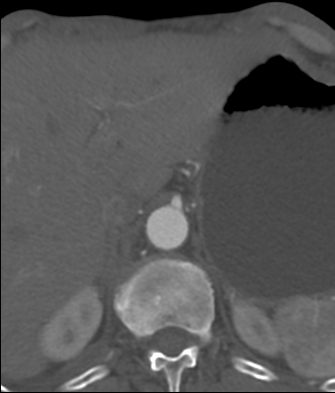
Axial CT angiography image of the abdomen.
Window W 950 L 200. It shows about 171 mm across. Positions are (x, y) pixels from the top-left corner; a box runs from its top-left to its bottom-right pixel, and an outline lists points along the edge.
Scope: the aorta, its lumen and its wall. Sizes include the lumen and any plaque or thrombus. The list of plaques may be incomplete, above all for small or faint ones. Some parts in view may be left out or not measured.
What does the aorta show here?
Abdominal aorta (148, 208)-(186, 247): no aneurysm, dissection or stenosis, diameter about 20 mm.